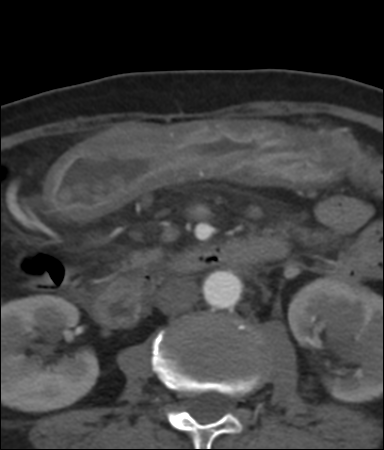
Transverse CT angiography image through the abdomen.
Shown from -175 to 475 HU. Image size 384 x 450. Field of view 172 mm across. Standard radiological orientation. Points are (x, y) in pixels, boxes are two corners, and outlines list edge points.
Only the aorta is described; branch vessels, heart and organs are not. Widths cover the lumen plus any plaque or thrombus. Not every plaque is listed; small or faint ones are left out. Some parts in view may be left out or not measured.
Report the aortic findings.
Abdominal aorta: (204, 272)-(239, 306)
- finding: single lumen, without aneurysm or stenosis
- size: diameter about 16 mm
- lumen: near 270 HU